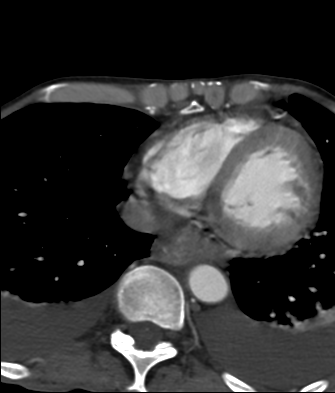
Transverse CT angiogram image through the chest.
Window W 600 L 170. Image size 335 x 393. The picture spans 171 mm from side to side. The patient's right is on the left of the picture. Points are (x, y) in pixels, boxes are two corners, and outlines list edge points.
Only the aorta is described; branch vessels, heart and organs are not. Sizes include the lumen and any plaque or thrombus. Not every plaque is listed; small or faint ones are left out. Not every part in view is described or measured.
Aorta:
Descending aorta (190, 266)-(226, 300): no aneurysm, dissection or stenosis, measuring 20 by 17 mm.
IMPRESSION
No aneurysm, dissection or stenosis here.